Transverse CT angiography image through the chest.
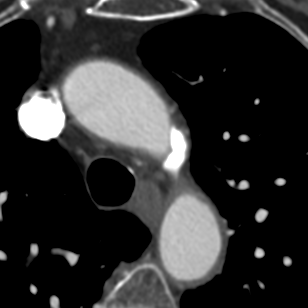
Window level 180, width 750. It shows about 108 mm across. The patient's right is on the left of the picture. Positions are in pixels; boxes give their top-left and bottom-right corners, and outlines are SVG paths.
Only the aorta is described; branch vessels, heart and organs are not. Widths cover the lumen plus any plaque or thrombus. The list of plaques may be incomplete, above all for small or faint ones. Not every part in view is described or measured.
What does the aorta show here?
Ascending aorta: outline M90 62H107L136 76L163 103L171 105L182 116L186 157L180 165H166L155 151L144 146L101 136L76 117L64 97V84L80 66Z
- finding: not aneurysmal, dissected or narrowed
- size: cut lengthwise, about 24 mm wide
- non-calcified wall material: (x=175, y=118), about 0 HU
- calcified plaque: (x=177, y=147)
Descending thoracic aorta: outline M182 196L195 198L213 212L219 234V250L213 262L195 278L174 276L162 258V226L168 210Z
- finding: single lumen, without aneurysm or stenosis
- size: short axis about 20 mm (oblique cut)
- patent lumen: about 360 HU